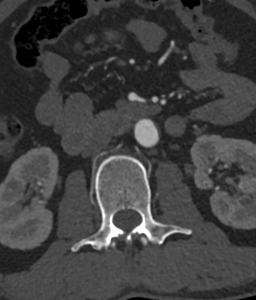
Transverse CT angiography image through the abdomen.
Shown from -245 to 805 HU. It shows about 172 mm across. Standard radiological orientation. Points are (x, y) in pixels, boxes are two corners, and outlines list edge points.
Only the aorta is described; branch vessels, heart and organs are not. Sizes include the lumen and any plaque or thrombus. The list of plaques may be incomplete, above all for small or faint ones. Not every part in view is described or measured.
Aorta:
Abdominal aorta (135, 119)-(157, 146): not aneurysmal, dissected or narrowed, about 15 mm wide, cut at a slant. Patent lumen: near 440 HU.
Conclusion:
No aneurysm, dissection or stenosis here.